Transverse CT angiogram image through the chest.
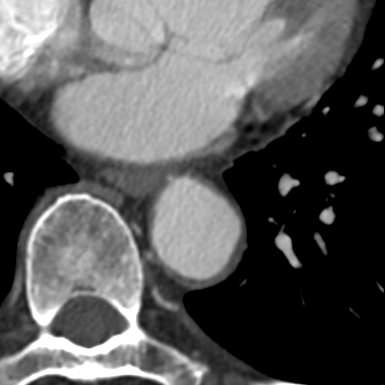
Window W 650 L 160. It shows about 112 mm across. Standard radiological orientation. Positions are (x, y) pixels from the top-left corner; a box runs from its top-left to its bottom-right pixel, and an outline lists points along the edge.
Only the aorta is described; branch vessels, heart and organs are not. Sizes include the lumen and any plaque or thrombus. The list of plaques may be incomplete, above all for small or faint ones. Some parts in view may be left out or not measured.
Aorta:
Descending aorta outline (172, 176) (193, 176) (214, 190) (228, 202) (244, 227) (242, 257) (225, 279) (211, 286) (186, 286) (169, 276) (155, 255) (151, 242) (153, 207): no aneurysm, dissection or stenosis, short axis about 26 mm (oblique cut). Non-calcified plaque or thrombus: (234, 259), along the left posterior wall.
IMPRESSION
No aneurysm, dissection or stenosis here. Atherosclerosis, with non-calcified plaque or thrombus.